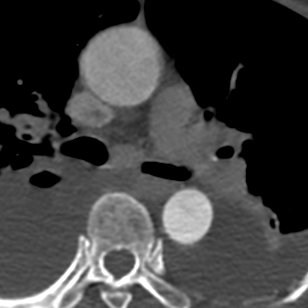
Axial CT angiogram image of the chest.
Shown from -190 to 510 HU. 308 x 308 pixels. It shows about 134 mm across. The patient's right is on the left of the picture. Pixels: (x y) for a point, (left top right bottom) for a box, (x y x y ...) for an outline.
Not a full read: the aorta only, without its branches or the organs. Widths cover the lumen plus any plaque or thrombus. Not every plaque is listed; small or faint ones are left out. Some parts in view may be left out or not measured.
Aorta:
Ascending aorta outline (125 27 137 27 145 32 156 49 156 84 147 98 134 105 119 105 103 100 87 84 81 67 87 48 99 36): no aneurysm, dissection or stenosis, 34 x 33 mm. Lumen: near 200 HU.
Descending aorta outline (183 189 198 190 211 204 208 229 191 244 174 240 163 226 164 206 175 193): single lumen, without aneurysm or stenosis, about 23 mm across.
Summary:
No aneurysm, dissection or stenosis here.